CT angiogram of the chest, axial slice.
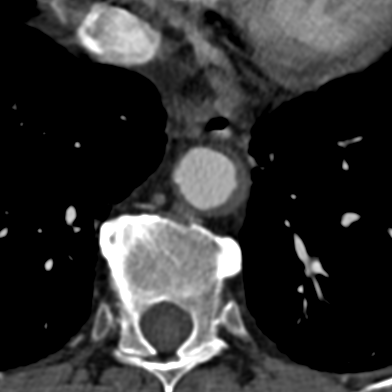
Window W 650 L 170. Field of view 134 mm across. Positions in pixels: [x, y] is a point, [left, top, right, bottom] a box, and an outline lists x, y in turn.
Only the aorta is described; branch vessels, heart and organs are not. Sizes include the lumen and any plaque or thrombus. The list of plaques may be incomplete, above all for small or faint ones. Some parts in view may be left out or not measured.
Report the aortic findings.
Descending aorta [175, 148, 247, 214]: no aneurysm, dissection or stenosis, measuring 25 by 23 mm. Contrast-filled lumen: [205, 179], near 270 HU. Non-calcified wall material: [239, 192], along the left wall, near 50 HU.